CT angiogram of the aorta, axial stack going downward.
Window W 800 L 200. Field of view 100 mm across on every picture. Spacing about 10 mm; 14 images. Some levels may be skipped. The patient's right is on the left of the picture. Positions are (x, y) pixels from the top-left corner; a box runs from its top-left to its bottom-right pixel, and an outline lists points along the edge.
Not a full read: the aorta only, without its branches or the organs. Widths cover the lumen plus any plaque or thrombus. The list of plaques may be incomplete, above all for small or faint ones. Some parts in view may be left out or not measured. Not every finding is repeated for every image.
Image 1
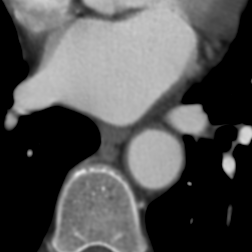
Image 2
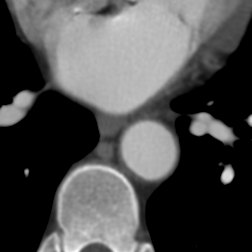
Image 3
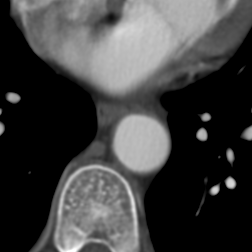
Image 1. Descending thoracic aorta outline (146, 129) (164, 131) (180, 145) (180, 167) (175, 177) (161, 187) (142, 186) (129, 167) (130, 143): not aneurysmal, dissected or narrowed, about 21 mm wide, cut at a slant.
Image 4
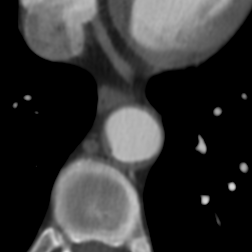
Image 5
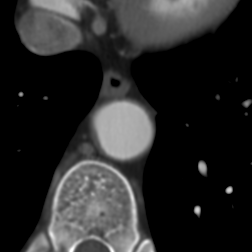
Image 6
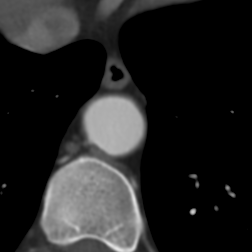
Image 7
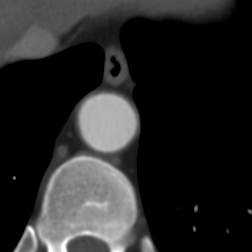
Image 7. Descending thoracic aorta outline (98, 94) (122, 97) (136, 118) (136, 128) (131, 138) (116, 150) (95, 149) (81, 133) (81, 106): not aneurysmal, dissected or narrowed, 23 x 23 mm.
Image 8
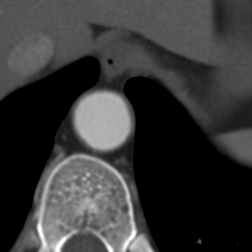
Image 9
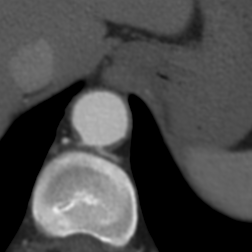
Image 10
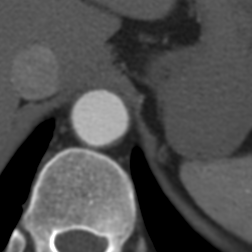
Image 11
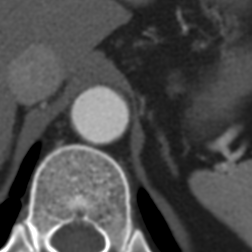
Image 8. Aorta outline (95, 92) (116, 94) (128, 112) (129, 132) (120, 144) (110, 149) (95, 149) (76, 130) (76, 108) (86, 96): single lumen, without aneurysm or stenosis, about 23 mm across.
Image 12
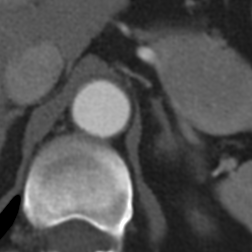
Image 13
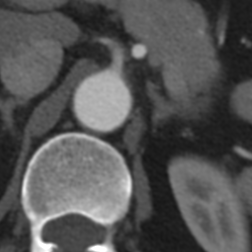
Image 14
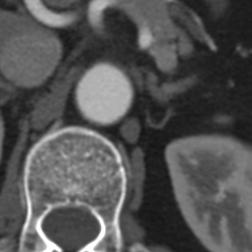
Image 12. Aorta outline (94, 80) (105, 80) (115, 85) (128, 100) (128, 117) (124, 125) (111, 135) (93, 135) (81, 128) (73, 116) (75, 97) (86, 84): single lumen, without aneurysm or stenosis, about 22 mm across.
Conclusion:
No aneurysm, dissection or stenosis on these images. Atherosclerosis, with non-calcified plaque or thrombus.